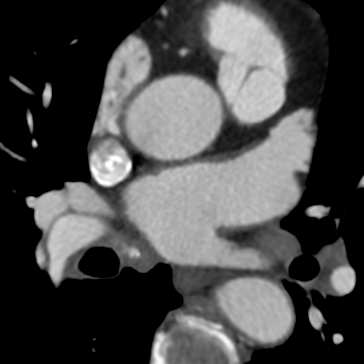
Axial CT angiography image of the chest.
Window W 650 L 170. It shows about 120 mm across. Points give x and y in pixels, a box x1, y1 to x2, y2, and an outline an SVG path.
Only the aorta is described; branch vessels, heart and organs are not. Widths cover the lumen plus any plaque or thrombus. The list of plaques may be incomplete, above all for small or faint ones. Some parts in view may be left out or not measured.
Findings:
Proximal ascending aorta x1=128 y1=76 x2=220 y2=158: no aneurysm, dissection or stenosis, about 27 mm wide, cut at a slant.
Descending aorta x1=219 y1=280 x2=292 y2=342: not aneurysmal, dissected or narrowed, about 18 mm wide, cut at a slant.
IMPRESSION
No aneurysm, dissection or stenosis here.